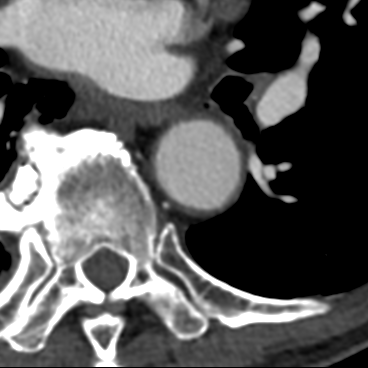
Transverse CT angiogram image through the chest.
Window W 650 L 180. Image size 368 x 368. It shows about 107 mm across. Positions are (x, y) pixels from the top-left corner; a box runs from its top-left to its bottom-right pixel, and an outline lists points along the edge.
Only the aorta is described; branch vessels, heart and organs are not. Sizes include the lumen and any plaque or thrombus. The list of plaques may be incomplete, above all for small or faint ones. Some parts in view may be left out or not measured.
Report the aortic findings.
Descending thoracic aorta (156, 120)-(244, 211): not aneurysmal, dissected or narrowed, diameter about 27 mm. Contrast-filled lumen: about 270 HU.